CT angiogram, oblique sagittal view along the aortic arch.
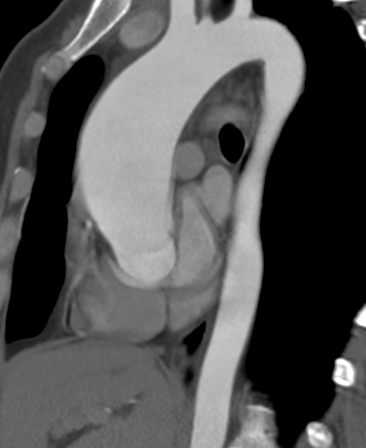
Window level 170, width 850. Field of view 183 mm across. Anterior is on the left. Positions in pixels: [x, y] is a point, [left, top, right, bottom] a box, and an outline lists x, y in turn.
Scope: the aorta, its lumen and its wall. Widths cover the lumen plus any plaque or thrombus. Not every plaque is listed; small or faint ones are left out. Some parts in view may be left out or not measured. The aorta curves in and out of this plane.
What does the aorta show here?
Aorta from the ascending part to the arch outline [236, 14, 248, 14, 252, 19, 249, 60, 239, 62, 220, 75, 183, 122, 169, 167, 166, 199, 169, 210, 90, 210, 79, 179, 79, 152, 86, 124, 105, 91, 115, 78, 154, 48, 175, 21, 195, 19, 198, 24, 206, 19, 212, 24, 221, 24]: aneurysmal, up to about 46 mm wide on this picture.
Aorta from the arch to the diaphragm outline [253, 19, 273, 21, 291, 36, 301, 60, 300, 83, 260, 169, 260, 201, 256, 216, 260, 274, 249, 325, 232, 374, 222, 444, 220, 447, 191, 447, 202, 368, 221, 310, 224, 281, 236, 234, 238, 190, 250, 169, 265, 117, 265, 61, 262, 57, 250, 60]: single lumen, without aneurysm or stenosis, up to about 18 mm wide on this picture.